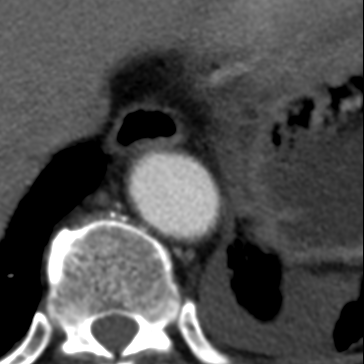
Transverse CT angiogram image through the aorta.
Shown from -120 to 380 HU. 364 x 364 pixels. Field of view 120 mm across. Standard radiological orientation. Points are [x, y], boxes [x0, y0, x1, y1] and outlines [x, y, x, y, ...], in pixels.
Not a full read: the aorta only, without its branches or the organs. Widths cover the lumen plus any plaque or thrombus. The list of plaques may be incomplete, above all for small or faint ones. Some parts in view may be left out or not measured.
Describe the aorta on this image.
Aorta [131, 154, 215, 234]: single lumen, without aneurysm or stenosis, about 24 mm wide, cut at a slant. Patent lumen: near 240 HU.